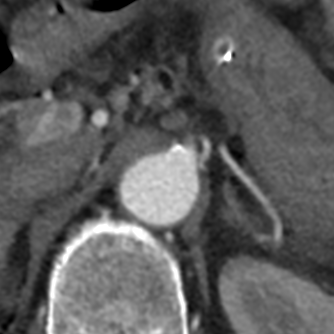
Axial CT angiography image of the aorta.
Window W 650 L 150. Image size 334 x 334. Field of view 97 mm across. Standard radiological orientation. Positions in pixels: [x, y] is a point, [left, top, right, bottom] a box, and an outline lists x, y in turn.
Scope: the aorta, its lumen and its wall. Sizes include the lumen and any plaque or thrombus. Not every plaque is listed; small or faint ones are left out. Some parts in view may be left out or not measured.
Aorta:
Aorta [122, 153, 197, 224]: not aneurysmal, dissected or narrowed, diameter about 22 mm. Contrast-filled lumen: near 330 HU.
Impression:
No aneurysm, dissection or stenosis here.